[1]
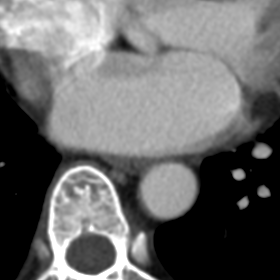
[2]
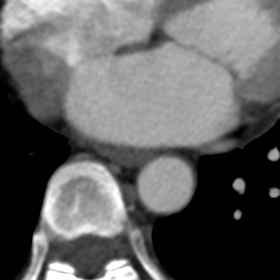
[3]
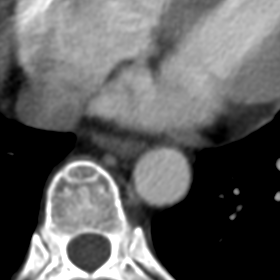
Axial CT angiography series of the aorta from top to bottom.
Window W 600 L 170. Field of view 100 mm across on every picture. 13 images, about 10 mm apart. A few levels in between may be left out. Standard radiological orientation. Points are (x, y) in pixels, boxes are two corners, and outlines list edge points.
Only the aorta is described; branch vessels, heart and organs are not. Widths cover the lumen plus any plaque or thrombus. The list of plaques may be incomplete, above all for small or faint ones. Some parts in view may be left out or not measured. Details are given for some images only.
Image 2. Descending aorta outline (158, 157) (175, 157) (183, 161) (192, 176) (187, 200) (168, 212) (148, 208) (137, 189) (141, 170): unremarkable, about 20 mm across.
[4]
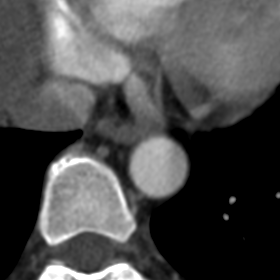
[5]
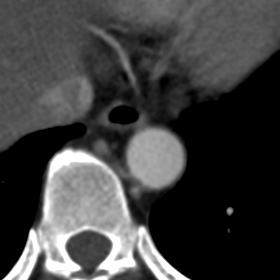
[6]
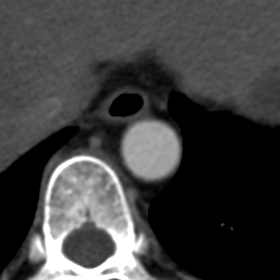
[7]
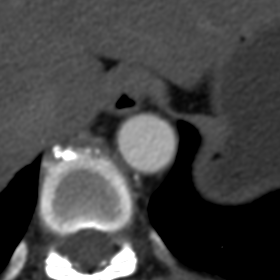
Image 7. Aorta outline (135, 116) (158, 117) (174, 133) (172, 157) (156, 171) (139, 171) (132, 167) (118, 148) (118, 131): unremarkable, diameter about 21 mm.
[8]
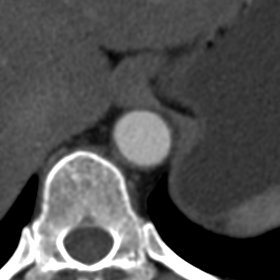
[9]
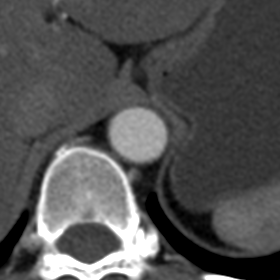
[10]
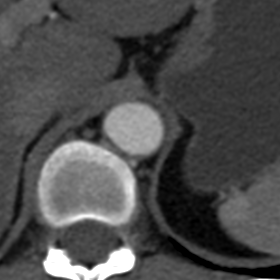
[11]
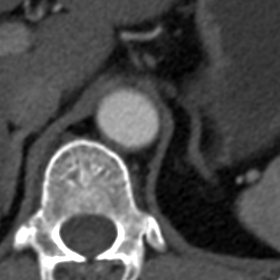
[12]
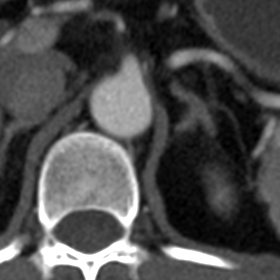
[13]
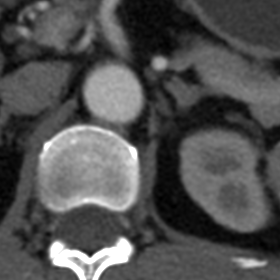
Image 8. Aorta outline (134, 110) (157, 114) (170, 131) (168, 152) (157, 163) (133, 163) (118, 148) (115, 127): unremarkable, about 20 mm across.
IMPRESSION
No aneurysm, dissection or stenosis on these images.